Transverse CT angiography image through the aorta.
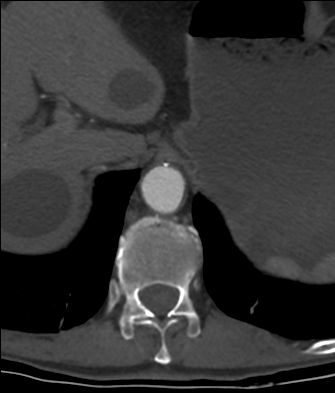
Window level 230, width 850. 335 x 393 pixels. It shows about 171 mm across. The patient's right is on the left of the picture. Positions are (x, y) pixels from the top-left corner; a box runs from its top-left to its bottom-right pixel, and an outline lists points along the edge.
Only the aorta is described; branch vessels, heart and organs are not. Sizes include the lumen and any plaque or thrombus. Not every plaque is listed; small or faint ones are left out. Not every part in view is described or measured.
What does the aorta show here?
Aorta: outline (156, 166) (168, 166) (177, 170) (184, 181) (180, 202) (173, 211) (167, 213) (155, 210) (145, 200) (141, 190) (143, 178)
- finding: not aneurysmal, dissected or narrowed
- size: measuring 24 by 22 mm